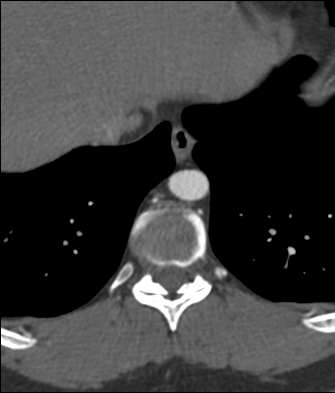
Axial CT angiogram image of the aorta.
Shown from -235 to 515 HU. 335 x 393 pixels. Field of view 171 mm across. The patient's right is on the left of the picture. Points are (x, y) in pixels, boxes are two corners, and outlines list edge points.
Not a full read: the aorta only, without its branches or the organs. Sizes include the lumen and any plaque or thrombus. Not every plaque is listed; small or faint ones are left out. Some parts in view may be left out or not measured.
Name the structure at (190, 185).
Contrast-filled lumen of the aorta.
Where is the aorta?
Outline (181, 172) (198, 172) (205, 177) (207, 189) (201, 197) (182, 198) (173, 192) (170, 187) (170, 179).
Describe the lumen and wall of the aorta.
Contrast-filled lumen: near 320 HU.
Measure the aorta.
Short axis about 14 mm (oblique cut).
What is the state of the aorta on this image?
Unremarkable.